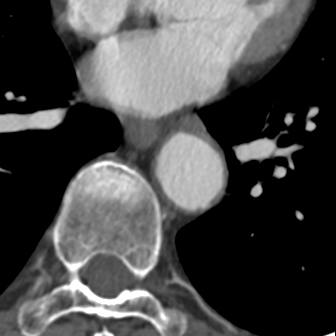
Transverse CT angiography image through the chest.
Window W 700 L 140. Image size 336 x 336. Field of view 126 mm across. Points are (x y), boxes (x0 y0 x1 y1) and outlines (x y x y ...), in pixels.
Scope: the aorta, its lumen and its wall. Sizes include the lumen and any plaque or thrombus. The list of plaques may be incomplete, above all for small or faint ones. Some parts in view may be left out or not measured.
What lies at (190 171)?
Contrast-filled lumen of the descending thoracic aorta.
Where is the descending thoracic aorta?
(156 133 222 209).
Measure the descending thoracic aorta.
Measuring 28 by 25 mm.
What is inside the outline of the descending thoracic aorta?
Contrast-filled lumen: near 310 HU.
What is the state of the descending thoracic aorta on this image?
Not aneurysmal, dissected or narrowed.